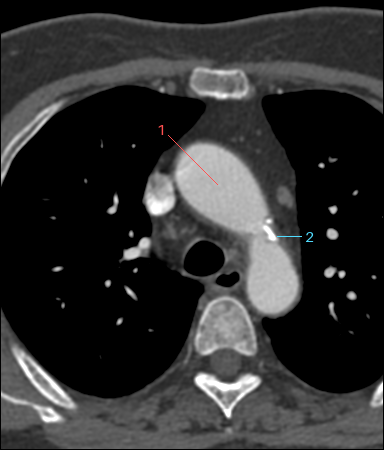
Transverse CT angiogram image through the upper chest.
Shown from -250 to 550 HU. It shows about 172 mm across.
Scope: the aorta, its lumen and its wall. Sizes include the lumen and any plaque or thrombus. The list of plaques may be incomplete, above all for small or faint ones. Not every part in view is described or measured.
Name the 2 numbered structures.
1. Patent lumen of the aortic arch.
2. Wall calcification in the aortic arch.
No aneurysm, dissection or stenosis here. Atherosclerosis, with calcified plaque.